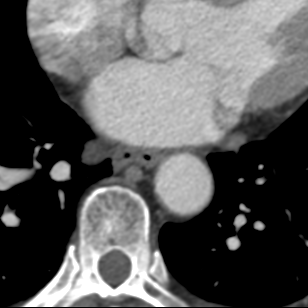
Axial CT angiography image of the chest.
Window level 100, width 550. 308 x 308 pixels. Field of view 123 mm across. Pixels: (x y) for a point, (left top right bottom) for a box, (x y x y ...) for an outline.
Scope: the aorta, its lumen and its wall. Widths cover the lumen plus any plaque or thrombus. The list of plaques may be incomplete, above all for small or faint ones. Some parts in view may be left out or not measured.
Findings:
Descending aorta outline (179 155 193 157 208 177 206 198 196 208 186 211 171 208 157 191 157 177 162 165): unremarkable, about 22 mm across.
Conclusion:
Normal aorta here.